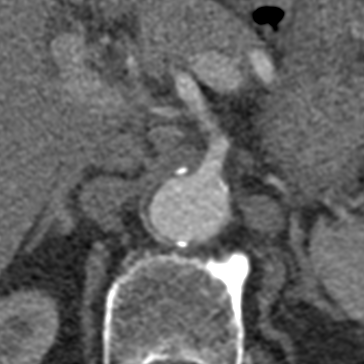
Transverse CT angiography image through the aorta.
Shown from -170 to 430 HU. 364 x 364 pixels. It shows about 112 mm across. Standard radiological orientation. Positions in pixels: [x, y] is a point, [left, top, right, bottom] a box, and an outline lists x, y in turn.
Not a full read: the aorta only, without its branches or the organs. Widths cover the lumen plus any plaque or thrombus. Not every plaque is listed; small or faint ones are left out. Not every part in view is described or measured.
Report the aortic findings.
[{"segment": "aorta", "location": "[142, 162, 228, 245]", "finding": "mildly dilated", "size": "measuring 27 by 25 mm", "lumen": "outline [199, 168, 217, 175, 228, 186, 228, 214, 206, 239, 186, 241, 160, 235, 150, 221, 155, 195, 168, 179, 190, 177]", "non-calcified wall material": "outline [168, 167, 174, 175, 154, 195, 146, 214, 142, 210, 144, 190, 160, 170], on the right anterior side; [191, 170], on the anterior side", "calcified plaque": "[182, 170], along the anterior wall; [182, 244], along the posterior wall"}]